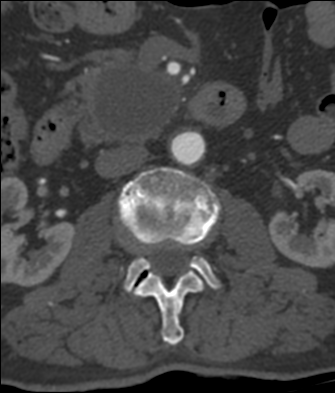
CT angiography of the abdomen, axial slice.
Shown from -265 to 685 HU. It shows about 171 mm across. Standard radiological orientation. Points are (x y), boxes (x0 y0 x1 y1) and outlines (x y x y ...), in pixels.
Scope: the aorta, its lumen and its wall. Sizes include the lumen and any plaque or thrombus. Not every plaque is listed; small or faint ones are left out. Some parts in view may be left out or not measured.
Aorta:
Abdominal aorta outline (183 128 190 128 202 142 202 152 193 161 181 160 174 153 170 143 172 135): single lumen, without aneurysm or stenosis, measuring 18 by 15 mm. Contrast-filled lumen: about 410 HU. Non-calcified plaque or thrombus: (181 132), on the right anterior side.
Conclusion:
No aneurysm, dissection or stenosis here. Atherosclerosis, with non-calcified plaque or thrombus.